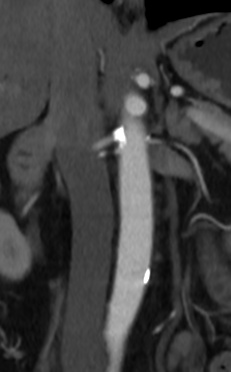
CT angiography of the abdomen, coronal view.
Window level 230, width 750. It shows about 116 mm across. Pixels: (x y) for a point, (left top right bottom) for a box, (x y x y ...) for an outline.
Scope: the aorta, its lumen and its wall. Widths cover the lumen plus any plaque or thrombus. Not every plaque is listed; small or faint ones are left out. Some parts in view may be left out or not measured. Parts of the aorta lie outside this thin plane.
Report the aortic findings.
Abdominal aorta: (107 122 151 343)
- finding: single lumen, without aneurysm or stenosis
- size: only partly in this plane
- wall calcification: (120 132); (146 277)